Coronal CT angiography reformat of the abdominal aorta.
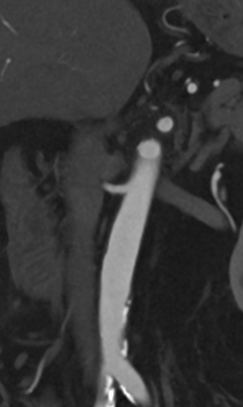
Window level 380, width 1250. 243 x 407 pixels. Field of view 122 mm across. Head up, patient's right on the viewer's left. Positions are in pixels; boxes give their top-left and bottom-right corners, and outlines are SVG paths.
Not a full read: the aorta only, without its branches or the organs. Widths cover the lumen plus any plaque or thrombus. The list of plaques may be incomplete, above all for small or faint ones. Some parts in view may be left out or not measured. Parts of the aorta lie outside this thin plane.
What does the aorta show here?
[{"segment": "abdominal aorta", "location": "outline M146 141L156 144L159 153L121 330L127 336L124 359L140 379L136 386H101L103 264L126 197L123 187L137 172L142 160L138 146Z", "finding": "single lumen, without aneurysm or stenosis", "size": "only partly in this plane", "calcified plaque": "(x=109, y=380); (x=122, y=386)"}]